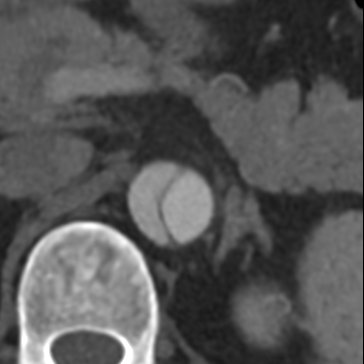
Axial CT angiogram image of the aorta.
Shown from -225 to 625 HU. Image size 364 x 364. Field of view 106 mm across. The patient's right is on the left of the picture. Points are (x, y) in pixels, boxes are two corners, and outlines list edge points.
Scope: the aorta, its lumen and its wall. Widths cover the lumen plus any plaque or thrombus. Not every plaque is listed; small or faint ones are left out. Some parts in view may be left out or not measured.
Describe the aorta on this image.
[{"segment": "aorta", "location": "outline (156, 165) (173, 165) (182, 172) (193, 172) (210, 191) (212, 214) (197, 235) (189, 239) (153, 239) (135, 221) (130, 209) (130, 186) (145, 169)", "finding": "dissection, with two lumens", "size": "measuring 25 by 22 mm", "true lumen": "(187, 207), along the left wall, about 310 HU", "false lumen": "(145, 192), on the right side, about 270 HU"}]